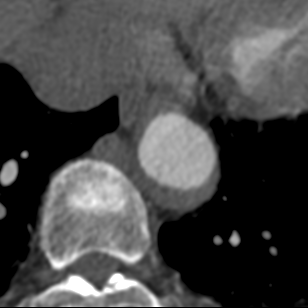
Axial CT angiography image of the chest.
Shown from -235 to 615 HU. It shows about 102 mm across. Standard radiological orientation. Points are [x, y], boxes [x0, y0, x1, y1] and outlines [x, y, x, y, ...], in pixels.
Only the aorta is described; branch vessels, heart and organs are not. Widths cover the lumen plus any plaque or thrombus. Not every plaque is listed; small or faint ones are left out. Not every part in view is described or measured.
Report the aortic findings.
Descending thoracic aorta [139, 112, 217, 206]: not aneurysmal, dissected or narrowed, short axis about 25 mm (oblique cut). Lumen: outline [168, 112, 176, 112, 198, 126, 211, 143, 213, 166, 199, 186, 176, 188, 160, 184, 139, 161, 139, 144, 148, 124, 158, 114]. Non-calcified wall material: outline [212, 171, 217, 172, 217, 178, 211, 192, 189, 206, 172, 206, 158, 200, 146, 184, 146, 178, 152, 177, 160, 185, 185, 191, 203, 185], on the posterior side.